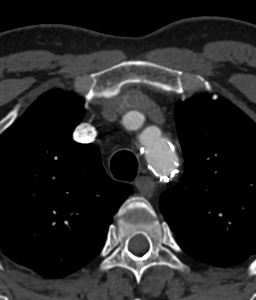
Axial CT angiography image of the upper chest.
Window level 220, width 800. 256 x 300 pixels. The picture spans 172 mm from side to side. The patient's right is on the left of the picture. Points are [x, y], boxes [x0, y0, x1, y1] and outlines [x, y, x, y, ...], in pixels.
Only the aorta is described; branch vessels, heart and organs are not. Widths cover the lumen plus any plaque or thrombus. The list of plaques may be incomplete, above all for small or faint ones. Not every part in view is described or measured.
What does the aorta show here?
Aortic arch [141, 132, 177, 176]: not aneurysmal, dissected or narrowed, about 21 mm wide, cut at a slant. Bright stent struts ring the lumen.